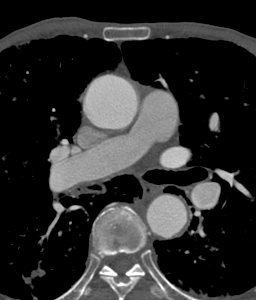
Axial CT angiography image of the chest.
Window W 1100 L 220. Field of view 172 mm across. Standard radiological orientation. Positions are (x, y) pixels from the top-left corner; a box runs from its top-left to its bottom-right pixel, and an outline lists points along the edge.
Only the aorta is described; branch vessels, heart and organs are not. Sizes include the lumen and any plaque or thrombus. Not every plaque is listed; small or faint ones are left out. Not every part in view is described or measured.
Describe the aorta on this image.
Proximal ascending aorta: (83, 75)-(138, 128)
- finding: borderline calibre; not dissected or narrowed
- size: 37 x 36 mm
Descending aorta: (147, 195)-(186, 237)
- finding: no aneurysm, dissection or stenosis
- size: diameter about 28 mm
- contrast-filled lumen: about 420 HU